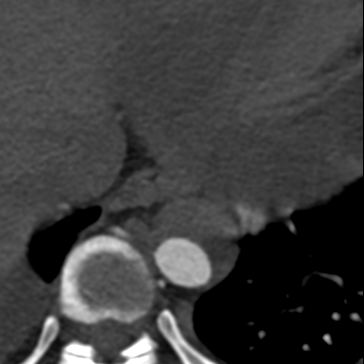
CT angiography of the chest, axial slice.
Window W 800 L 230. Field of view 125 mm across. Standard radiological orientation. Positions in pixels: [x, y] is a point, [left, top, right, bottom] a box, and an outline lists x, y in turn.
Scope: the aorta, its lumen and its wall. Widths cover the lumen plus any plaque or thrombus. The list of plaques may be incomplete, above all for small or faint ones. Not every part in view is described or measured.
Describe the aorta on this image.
Descending aorta: [155, 197, 240, 285]
- finding: dissection
- size: measuring 32 by 29 mm
- true lumen: outline [169, 238, 185, 238, 203, 250, 211, 267, 211, 275, 205, 283, 173, 283, 161, 271, 155, 261, 155, 252], along the right posterior wall, about 360 HU
- non-calcified plaque or thrombus: [208, 224], along the left anterior wall, about 60 HU